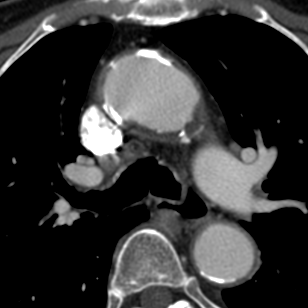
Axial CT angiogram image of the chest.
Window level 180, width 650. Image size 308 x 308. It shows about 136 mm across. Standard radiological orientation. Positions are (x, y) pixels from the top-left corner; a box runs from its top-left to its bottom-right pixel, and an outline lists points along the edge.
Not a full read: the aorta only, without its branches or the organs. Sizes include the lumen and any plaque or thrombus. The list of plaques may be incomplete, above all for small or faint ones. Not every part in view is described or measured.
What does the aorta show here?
Ascending aorta: outline (140, 49) (159, 50) (173, 61) (178, 70) (189, 77) (203, 105) (200, 131) (195, 136) (187, 139) (151, 136) (136, 125) (119, 125) (101, 107) (96, 93) (96, 81) (101, 70) (109, 62)
- finding: slightly wide (borderline), with no dissection or stenosis
- size: short axis about 35 mm (oblique cut)
- contrast-filled lumen: (152, 94), near 270 HU
- non-calcified wall material: outline (104, 67) (109, 67) (109, 70) (101, 88) (103, 101) (99, 101) (96, 81), on the right side; outline (139, 125) (156, 129) (157, 132) (179, 131) (179, 137) (151, 136) (144, 133), on the posterior side; outline (198, 102) (203, 105) (203, 117) (200, 125) (191, 134) (186, 134) (184, 125) (192, 119) (193, 108), on the left posterior side
- calcified plaque: (112, 64), on the right anterior side; (115, 114), along the right posterior wall; (146, 53), along the anterior wall; (182, 133), on the left posterior side
Descending aorta: outline (212, 219) (232, 222) (252, 247) (253, 260) (250, 269) (234, 282) (216, 283) (204, 277) (199, 272) (193, 255) (193, 234) (204, 222)
- finding: no aneurysm, dissection or stenosis
- size: 30 x 26 mm
- non-calcified wall material: outline (212, 219) (218, 219) (218, 222) (207, 225) (201, 231) (198, 241) (192, 244) (195, 231) (204, 222), along the right anterior wall
- calcified plaque: (219, 280), along the posterior wall